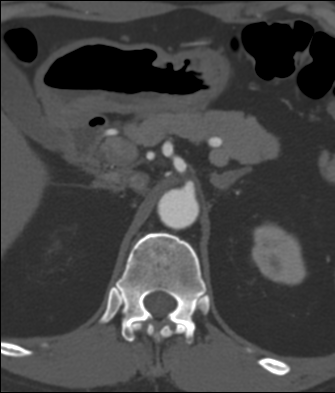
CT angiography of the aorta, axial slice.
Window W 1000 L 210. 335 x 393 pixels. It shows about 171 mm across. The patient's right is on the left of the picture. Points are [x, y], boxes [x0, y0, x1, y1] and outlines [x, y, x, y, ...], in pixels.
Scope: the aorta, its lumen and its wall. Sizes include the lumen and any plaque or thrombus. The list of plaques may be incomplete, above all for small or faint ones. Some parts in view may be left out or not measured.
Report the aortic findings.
Aorta [159, 187, 198, 228]: single lumen, without aneurysm or stenosis, measuring 22 by 20 mm.